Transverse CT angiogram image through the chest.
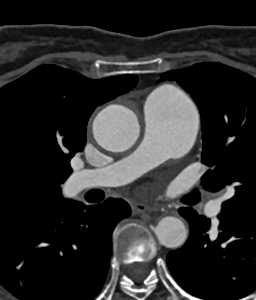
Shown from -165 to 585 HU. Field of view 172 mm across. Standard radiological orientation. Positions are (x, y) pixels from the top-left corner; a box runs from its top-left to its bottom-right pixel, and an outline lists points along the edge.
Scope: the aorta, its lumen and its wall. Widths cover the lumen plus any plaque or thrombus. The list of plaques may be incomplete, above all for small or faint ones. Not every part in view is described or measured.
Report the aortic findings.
Proximal ascending aorta outline (110, 105) (119, 105) (130, 110) (135, 115) (139, 126) (138, 135) (134, 142) (122, 151) (108, 150) (100, 145) (94, 137) (93, 122) (97, 115): single lumen, without aneurysm or stenosis, about 31 mm across.
Descending aorta outline (162, 214) (175, 214) (179, 216) (185, 224) (185, 236) (176, 246) (167, 246) (163, 244) (154, 230) (156, 221): single lumen, without aneurysm or stenosis, diameter about 22 mm.